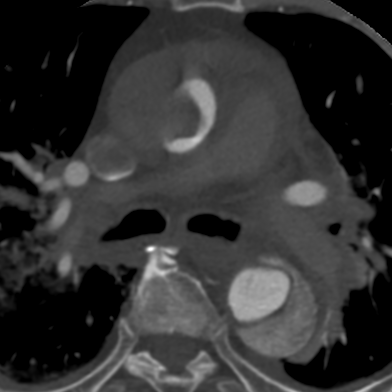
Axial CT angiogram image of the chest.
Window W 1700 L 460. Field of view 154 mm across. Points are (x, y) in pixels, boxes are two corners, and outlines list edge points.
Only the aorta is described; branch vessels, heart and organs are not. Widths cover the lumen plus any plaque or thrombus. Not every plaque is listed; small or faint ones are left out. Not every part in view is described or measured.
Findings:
Ascending aorta (109, 48)-(226, 164): dissected, with a true and a false lumen, measuring 46 by 46 mm. True lumen: outline (187, 136) (192, 137) (190, 143) (195, 146) (190, 151) (172, 152) (164, 145) (164, 138) (173, 140), on the posterior side; outline (191, 77) (205, 80) (216, 101) (214, 122) (202, 140) (195, 134) (200, 123) (200, 109) (192, 98) (181, 92) (181, 85), on the left side. False lumen: (146, 102), around most of the circumference, about 70 HU.
Descending aorta (227, 258)-(327, 357): dissection, with two lumens, measuring 41 by 36 mm. True lumen: (256, 293), on the right anterior side. False lumen: (294, 326), on the left posterior side, about 280 HU.
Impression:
Dissection of the ascending aorta and descending aorta. The ascending aorta is involved: Stanford type A.